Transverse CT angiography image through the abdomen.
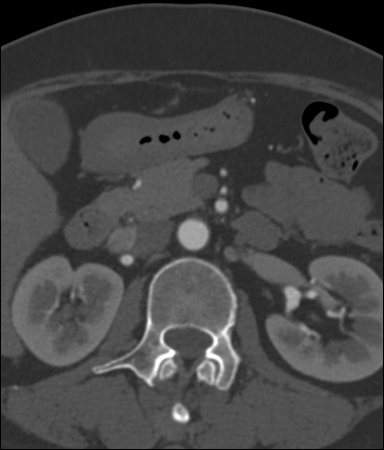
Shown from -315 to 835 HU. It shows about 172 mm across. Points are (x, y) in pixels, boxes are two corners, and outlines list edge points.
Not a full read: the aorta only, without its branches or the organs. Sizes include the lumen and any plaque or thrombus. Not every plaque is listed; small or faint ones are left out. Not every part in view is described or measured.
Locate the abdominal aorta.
(179, 219)-(207, 249).
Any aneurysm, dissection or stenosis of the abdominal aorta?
Single lumen, without aneurysm or stenosis.
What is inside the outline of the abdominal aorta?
Lumen: about 420 HU.
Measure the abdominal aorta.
14 x 13 mm.